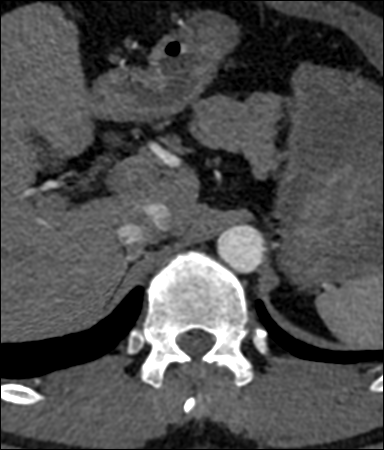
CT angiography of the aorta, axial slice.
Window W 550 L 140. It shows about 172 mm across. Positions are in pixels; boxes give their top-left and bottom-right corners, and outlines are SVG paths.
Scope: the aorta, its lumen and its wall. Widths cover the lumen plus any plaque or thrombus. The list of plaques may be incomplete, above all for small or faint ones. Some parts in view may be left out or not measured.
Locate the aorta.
x1=219 y1=227 x2=261 y2=270.
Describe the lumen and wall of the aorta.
Contrast-filled lumen: about 260 HU.
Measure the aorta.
About 20 mm across.
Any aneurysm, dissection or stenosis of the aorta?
Single lumen, without aneurysm or stenosis.